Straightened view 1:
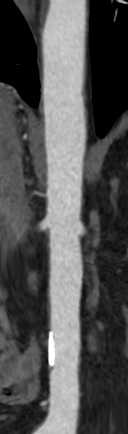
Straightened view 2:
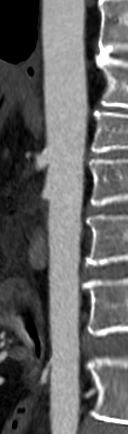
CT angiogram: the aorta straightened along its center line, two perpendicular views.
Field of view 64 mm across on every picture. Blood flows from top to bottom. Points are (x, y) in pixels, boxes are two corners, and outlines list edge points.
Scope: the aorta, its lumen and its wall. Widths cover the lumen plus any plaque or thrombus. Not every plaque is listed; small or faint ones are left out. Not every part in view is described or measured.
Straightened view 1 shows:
Aorta from the descending thoracic part to the abdominal part outline (43, 0) (84, 0) (85, 3) (81, 83) (85, 141) (78, 215) (82, 230) (78, 236) (81, 279) (77, 307) (78, 398) (74, 433) (34, 433) (50, 411) (53, 366) (49, 360) (51, 236) (43, 224) (48, 212): no aneurysm, dissection or stenosis, greatest width here about 20 mm. Non-calcified wall material: (46, 7). Calcified plaque: (51, 353).
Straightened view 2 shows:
Aorta from the descending thoracic part to the abdominal part outline (43, 0) (83, 0) (82, 57) (86, 90) (86, 123) (82, 157) (77, 266) (78, 407) (75, 433) (52, 433) (50, 417) (52, 370) (51, 359) (48, 356) (52, 345) (49, 277) (50, 212) (49, 201) (44, 197) (43, 191) (48, 171) (38, 161) (47, 146): not aneurysmal, dissected or narrowed, up to about 21 mm wide on this picture.
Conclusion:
No aneurysm, dissection or stenosis here. Atherosclerosis, with calcified and non-calcified wall material.